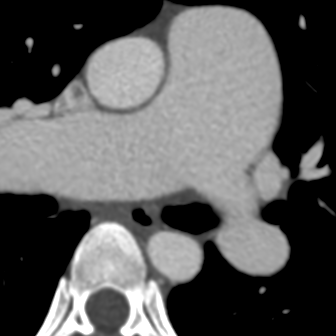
Transverse CT angiogram image through the chest.
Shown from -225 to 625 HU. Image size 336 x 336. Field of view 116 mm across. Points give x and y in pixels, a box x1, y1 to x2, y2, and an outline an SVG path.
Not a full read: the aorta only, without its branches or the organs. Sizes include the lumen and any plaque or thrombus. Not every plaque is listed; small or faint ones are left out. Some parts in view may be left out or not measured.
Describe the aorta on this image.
Ascending aorta: x1=87 y1=37 x2=163 y2=108
- finding: normal
- size: 28 x 24 mm
Descending thoracic aorta: x1=149 y1=232 x2=200 y2=279
- finding: unremarkable
- size: about 15 mm wide, cut at a slant